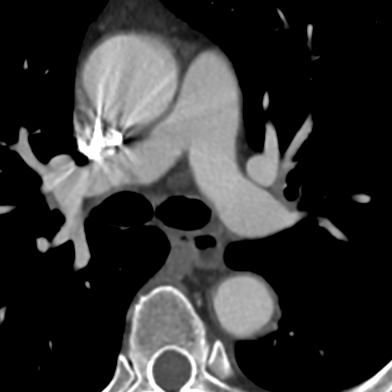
CT angiography of the chest, axial slice.
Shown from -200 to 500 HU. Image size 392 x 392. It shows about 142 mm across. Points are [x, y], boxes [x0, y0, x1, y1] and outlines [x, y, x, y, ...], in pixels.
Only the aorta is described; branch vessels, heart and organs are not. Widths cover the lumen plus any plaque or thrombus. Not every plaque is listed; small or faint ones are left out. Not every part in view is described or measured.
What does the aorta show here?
Ascending aorta outline [119, 35, 153, 40, 170, 53, 176, 67, 176, 88, 170, 102, 157, 117, 142, 124, 119, 124, 107, 119, 93, 103, 84, 85, 84, 68, 91, 54, 109, 38]: not aneurysmal, dissected or narrowed, about 33 mm across. Contrast-filled lumen: about 280 HU.
Descending thoracic aorta outline [237, 271, 257, 275, 274, 292, 279, 317, 271, 330, 253, 337, 230, 337, 212, 319, 210, 292, 214, 284, 221, 277]: not aneurysmal, dissected or narrowed, measuring 26 by 24 mm. Contrast-filled lumen: outline [235, 277, 251, 277, 259, 281, 272, 300, 268, 320, 244, 335, 229, 332, 221, 324, 214, 306, 219, 287]. Non-calcified plaque or thrombus: [270, 325], on the left posterior side, near 70 HU.